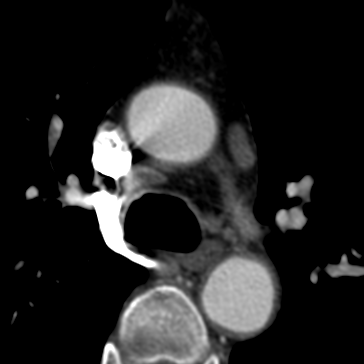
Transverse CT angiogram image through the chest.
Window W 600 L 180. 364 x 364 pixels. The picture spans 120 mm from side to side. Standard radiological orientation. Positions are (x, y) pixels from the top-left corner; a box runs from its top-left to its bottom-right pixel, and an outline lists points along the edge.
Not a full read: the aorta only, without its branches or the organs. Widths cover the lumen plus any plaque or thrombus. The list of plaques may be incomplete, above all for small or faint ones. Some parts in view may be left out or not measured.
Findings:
Ascending aorta (129, 87)-(213, 161): single lumen, without aneurysm or stenosis, measuring 30 by 24 mm. Lumen: about 280 HU.
Descending aorta (202, 259)-(272, 331): single lumen, without aneurysm or stenosis, 24 x 23 mm.
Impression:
No aneurysm, dissection or stenosis here.